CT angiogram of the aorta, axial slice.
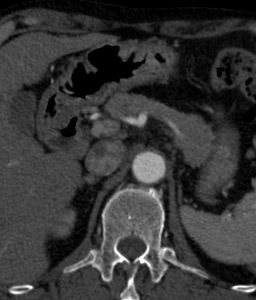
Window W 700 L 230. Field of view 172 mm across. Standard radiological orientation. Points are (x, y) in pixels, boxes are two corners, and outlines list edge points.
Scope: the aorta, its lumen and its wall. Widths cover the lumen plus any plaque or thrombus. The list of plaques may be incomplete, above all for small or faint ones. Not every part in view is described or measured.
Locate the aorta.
Outline (144, 152) (152, 152) (163, 159) (164, 173) (155, 181) (144, 182) (139, 180) (134, 173) (134, 159) (140, 153).
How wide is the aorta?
Diameter about 21 mm.
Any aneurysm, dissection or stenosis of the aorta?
No aneurysm, dissection or stenosis.
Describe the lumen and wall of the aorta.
Contrast-filled lumen: near 320 HU.